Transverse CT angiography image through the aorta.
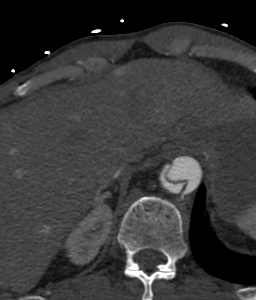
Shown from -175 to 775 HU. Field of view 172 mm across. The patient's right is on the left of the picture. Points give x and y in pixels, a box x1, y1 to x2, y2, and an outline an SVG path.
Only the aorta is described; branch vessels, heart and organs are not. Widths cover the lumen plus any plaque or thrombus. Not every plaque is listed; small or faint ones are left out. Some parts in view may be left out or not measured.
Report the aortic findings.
Aorta: x1=160 y1=156 x2=201 y2=194
- finding: dissection
- size: measuring 29 by 25 mm
- true lumen: outline M167 164L172 166L168 170V177L165 178L167 181L173 184L181 182L184 184L178 193L169 192L162 186L160 174Z, along the right posterior wall
- false lumen: outline M183 157L193 158L198 163L201 170V177L197 186L185 194L182 193L187 185V180L169 177V170L174 165V161Z, on the left anterior side, about 430 HU